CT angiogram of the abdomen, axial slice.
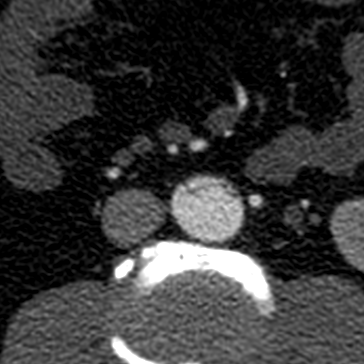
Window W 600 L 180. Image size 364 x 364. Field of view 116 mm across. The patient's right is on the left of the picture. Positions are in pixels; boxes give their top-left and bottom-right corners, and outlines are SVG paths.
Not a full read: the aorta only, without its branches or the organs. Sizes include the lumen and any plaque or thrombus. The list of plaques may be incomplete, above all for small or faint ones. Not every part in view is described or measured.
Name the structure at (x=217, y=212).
False lumen of the abdominal aorta.
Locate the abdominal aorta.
Outline M199 176L219 178L241 200L243 219L237 231L223 241H203L191 236L172 212L175 191Z.
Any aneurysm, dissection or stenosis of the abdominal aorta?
Dissection.
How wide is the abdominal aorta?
24 x 20 mm.
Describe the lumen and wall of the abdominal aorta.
True lumen: outline M199 176L219 178L221 183L208 184L201 190L188 188L187 183Z, along the anterior wall, near 270 HU. False lumen: (x=217, y=212), near 300 HU.